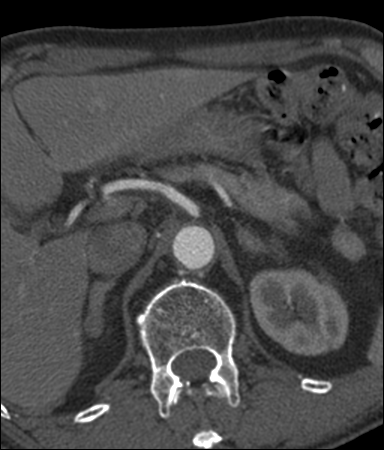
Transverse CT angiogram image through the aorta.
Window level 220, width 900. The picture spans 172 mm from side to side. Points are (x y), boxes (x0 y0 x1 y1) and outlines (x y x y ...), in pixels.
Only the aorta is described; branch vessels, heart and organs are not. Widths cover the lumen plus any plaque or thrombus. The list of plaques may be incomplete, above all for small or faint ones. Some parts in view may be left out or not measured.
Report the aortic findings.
Aorta (171 224 219 273): single lumen, without aneurysm or stenosis, diameter about 22 mm. Patent lumen: outline (187 227 203 228 212 239 212 257 200 267 187 267 174 254 173 244 176 235 182 228). Non-calcified wall material: outline (212 234 218 239 219 256 209 270 189 273 174 263 174 259 177 259 192 270 208 263 215 252), on the left posterior side, near 70 HU.